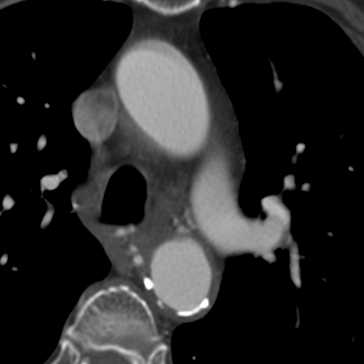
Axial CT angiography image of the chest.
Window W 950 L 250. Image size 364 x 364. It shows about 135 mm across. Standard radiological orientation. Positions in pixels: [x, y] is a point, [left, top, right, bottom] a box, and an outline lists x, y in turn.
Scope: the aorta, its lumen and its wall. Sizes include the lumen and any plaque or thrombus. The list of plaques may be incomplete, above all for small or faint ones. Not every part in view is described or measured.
Findings:
Ascending aorta outline [146, 40, 164, 41, 174, 47, 192, 65, 205, 92, 209, 109, 207, 136, 201, 147, 188, 156, 170, 154, 150, 141, 116, 95, 119, 60, 130, 47]: single lumen, without aneurysm or stenosis, short axis about 30 mm (oblique cut). Patent lumen: about 400 HU.
Descending aorta outline [174, 238, 198, 242, 209, 262, 209, 305, 191, 316, 177, 316, 169, 306, 160, 306, 155, 301, 155, 292, 143, 286, 143, 278, 150, 271, 152, 254, 161, 244]: no aneurysm, dissection or stenosis, 30 x 24 mm. Patent lumen: near 380 HU. Calcified plaque: [147, 283], along the right wall; [204, 303], along the posterior wall.
IMPRESSION
No aneurysm, dissection or stenosis here. Calcified plaque.